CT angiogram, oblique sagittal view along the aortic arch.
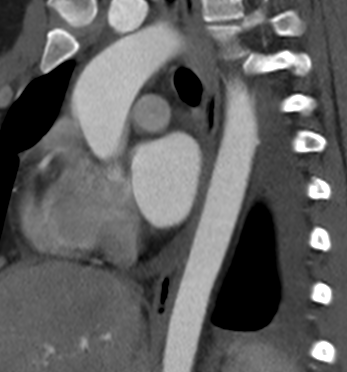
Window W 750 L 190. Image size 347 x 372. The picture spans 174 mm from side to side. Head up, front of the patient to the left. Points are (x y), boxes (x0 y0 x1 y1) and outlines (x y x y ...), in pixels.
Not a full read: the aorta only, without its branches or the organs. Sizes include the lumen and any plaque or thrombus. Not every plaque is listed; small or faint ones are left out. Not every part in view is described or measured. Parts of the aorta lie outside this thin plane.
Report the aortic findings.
Aorta from the ascending part to the arch outline (160 24 170 30 180 47 168 54 171 63 158 63 143 80 126 112 126 138 117 139 122 152 104 159 93 152 87 138 79 138 72 110 77 83 95 57 115 41): unremarkable, greatest width here about 28 mm.
Aorta from the descending thoracic part to the diaphragm outline (225 84 247 84 243 92 256 120 248 183 221 270 206 295 193 347 198 350 192 352 198 355 191 357 189 371 165 371 171 314 225 142 231 107 231 87): unremarkable, cut off-center by this plane.